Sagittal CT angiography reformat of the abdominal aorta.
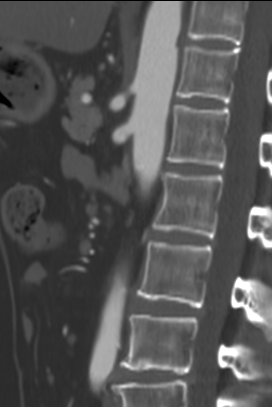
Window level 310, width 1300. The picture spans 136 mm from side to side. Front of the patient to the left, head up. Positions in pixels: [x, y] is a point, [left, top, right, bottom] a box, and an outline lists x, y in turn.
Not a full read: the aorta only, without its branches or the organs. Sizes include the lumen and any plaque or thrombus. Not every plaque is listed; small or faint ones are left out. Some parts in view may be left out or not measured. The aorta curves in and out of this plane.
Findings:
Aorta from the diaphragm to the abdominal part outline [152, 1, 182, 1, 179, 30, 182, 38, 164, 126, 162, 158, 156, 177, 149, 187, 143, 187, 133, 166, 133, 138, 126, 133, 126, 123, 132, 113, 134, 102, 130, 86, 137, 69, 146, 14]: no aneurysm, dissection or stenosis, greatest width here about 20 mm.
Abdominal aorta outline [116, 280, 121, 280, 125, 290, 119, 346, 116, 348, 112, 369, 104, 381, 92, 382, 90, 365, 93, 352, 100, 335, 105, 305]: not aneurysmal, dissected or narrowed, greatest width here about 12 mm.
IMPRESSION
No aneurysm, dissection or stenosis here.